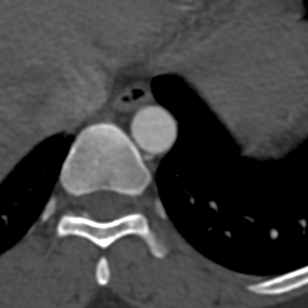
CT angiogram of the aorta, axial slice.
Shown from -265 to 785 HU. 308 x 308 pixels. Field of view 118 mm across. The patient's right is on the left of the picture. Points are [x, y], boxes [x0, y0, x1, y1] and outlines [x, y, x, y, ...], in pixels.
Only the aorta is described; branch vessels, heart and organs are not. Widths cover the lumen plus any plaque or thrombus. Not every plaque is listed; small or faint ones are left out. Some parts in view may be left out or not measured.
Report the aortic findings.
[{"segment": "aorta", "location": "[133, 108, 174, 151]", "finding": "unremarkable", "size": "about 17 mm across"}]